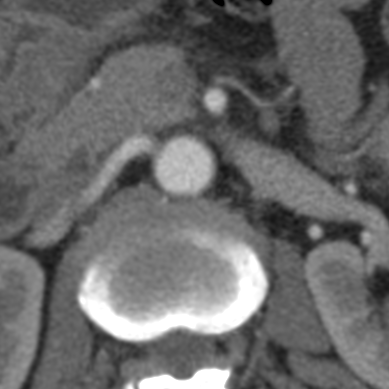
Axial CT angiogram image of the abdomen.
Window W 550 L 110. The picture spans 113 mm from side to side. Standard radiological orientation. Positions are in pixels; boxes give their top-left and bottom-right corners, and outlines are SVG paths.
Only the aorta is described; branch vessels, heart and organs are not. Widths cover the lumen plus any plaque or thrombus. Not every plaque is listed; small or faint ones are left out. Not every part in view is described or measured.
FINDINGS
Abdominal aorta x1=154 y1=133 x2=210 y2=190: no aneurysm, dissection or stenosis, measuring 18 by 17 mm.
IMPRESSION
No aneurysm, dissection or stenosis here.